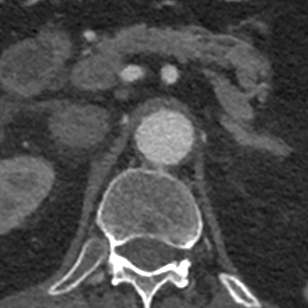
CT angiography of the aorta, axial slice.
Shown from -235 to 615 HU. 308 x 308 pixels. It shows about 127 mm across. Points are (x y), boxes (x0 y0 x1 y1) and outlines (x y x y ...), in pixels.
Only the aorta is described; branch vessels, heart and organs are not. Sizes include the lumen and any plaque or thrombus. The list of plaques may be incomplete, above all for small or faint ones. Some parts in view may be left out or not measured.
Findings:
Aorta (137 111 192 164): single lumen, without aneurysm or stenosis, about 23 mm across.
Summary:
No aneurysm, dissection or stenosis here.